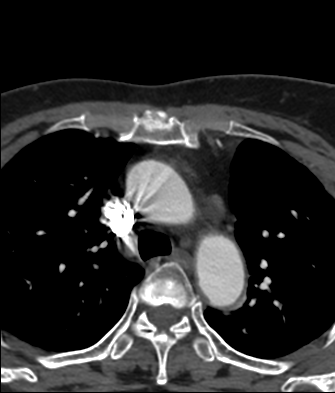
Transverse CT angiography image through the chest.
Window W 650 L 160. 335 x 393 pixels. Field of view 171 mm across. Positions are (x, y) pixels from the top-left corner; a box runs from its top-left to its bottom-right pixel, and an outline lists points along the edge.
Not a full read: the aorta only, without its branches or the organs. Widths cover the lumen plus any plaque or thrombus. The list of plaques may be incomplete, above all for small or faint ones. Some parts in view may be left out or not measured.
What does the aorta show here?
Ascending aorta (126, 160)-(193, 223): single lumen, without aneurysm or stenosis, about 27 mm wide, cut at a slant.
Descending thoracic aorta (197, 233)-(245, 309): no aneurysm, dissection or stenosis, about 25 mm wide, cut at a slant. Non-calcified wall material: outline (242, 290) (245, 291) (244, 302) (237, 308) (227, 309) (226, 307) (232, 305) (240, 296), on the left posterior side, about 100 HU.